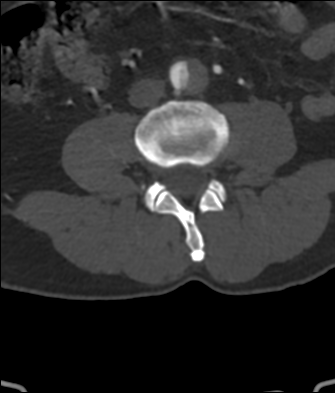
Transverse CT angiogram image through the abdomen.
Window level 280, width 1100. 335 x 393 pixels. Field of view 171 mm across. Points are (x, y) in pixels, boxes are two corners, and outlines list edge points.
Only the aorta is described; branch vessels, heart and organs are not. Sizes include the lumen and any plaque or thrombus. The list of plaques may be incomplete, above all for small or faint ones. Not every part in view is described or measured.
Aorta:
Abdominal aorta outline (186, 58) (198, 59) (206, 67) (206, 83) (198, 91) (182, 91) (177, 89) (170, 80) (170, 68): dissection, about 19 mm across. True lumen: (178, 75), along the right wall, about 480 HU. False lumen: outline (186, 58) (198, 59) (206, 67) (206, 83) (198, 91) (186, 92) (181, 89) (189, 78) (184, 61), along the left wall, about 80 HU.
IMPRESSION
Dissection of the abdominal aorta.